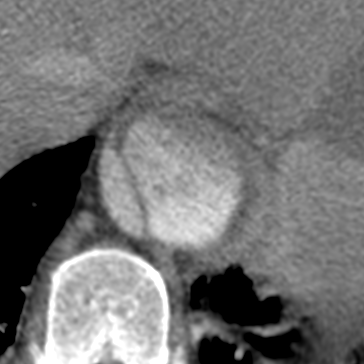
Axial CT angiography image of the chest.
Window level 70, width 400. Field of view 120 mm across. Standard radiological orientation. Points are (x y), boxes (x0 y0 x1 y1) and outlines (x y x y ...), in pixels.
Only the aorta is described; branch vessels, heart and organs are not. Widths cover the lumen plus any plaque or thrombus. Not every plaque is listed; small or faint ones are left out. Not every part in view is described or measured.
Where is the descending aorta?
Outline (158 110 176 112 228 133 250 159 254 176 250 209 219 242 203 248 166 246 152 238 126 232 110 214 102 184 102 154 134 118).
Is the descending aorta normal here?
Dissected and aneurysmal.
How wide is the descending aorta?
About 43 mm wide, cut at a slant.
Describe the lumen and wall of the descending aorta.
True lumen: outline (104 152 118 162 134 191 132 201 139 210 136 215 144 221 141 234 126 232 110 214 106 202 108 194 102 184 102 179 108 177 108 173 102 171), along the right wall, near 140 HU. False lumen: outline (140 122 156 141 159 129 171 132 164 147 184 142 209 165 233 162 238 201 219 242 182 248 146 235 145 202 124 153 135 146 129 132), near 180 HU. Non-calcified wall material: outline (124 128 128 129 129 138 122 154 117 155 113 143), on the right anterior side; outline (158 110 220 129 246 151 254 176 252 203 229 234 227 223 241 199 241 178 234 171 239 162 213 146 212 156 205 156 205 142 178 140 171 130 139 120), along the left anterior wall.